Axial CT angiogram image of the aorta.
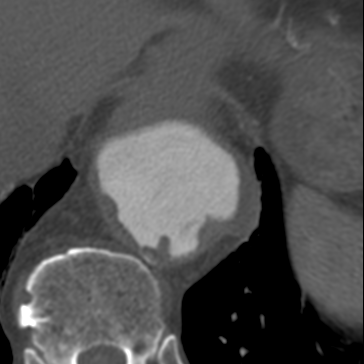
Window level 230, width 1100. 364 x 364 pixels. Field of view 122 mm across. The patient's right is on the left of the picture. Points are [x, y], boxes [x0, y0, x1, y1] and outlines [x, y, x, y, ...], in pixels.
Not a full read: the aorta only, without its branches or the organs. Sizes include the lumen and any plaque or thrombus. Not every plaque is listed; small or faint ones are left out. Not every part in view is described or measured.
FINDINGS
Aorta [92, 116, 241, 259]: aneurysm, 51 x 48 mm. Contrast-filled lumen: [167, 177]. Non-calcified wall material: outline [94, 174, 99, 175, 101, 189, 115, 200, 117, 217, 133, 234, 136, 245, 116, 235, 100, 215, 92, 191], along the right posterior wall; outline [177, 116, 207, 124, 227, 142, 231, 152, 226, 153, 212, 143, 199, 129, 178, 123], on the left anterior side; outline [234, 210, 238, 210, 239, 215, 231, 229, 217, 243, 195, 253, 196, 232, 206, 217, 227, 218], on the left posterior side.
IMPRESSION
Aneurysm of the aorta. Non-calcified plaque or thrombus.